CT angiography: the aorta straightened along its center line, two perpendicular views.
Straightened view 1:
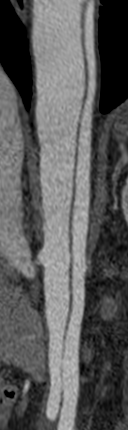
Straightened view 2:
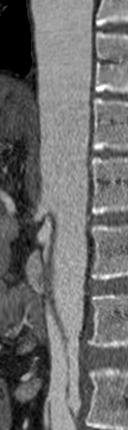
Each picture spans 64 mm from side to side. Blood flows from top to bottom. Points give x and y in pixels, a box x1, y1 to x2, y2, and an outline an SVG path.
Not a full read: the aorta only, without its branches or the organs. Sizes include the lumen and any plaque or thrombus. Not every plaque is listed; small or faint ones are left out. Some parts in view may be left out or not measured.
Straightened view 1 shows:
Aorta from the descending thoracic part to the abdominal part: x1=33 y1=0 x2=95 y2=429
- finding: dissected, with a true and a false lumen
- size: greatest width here about 30 mm
- true lumen: (x=70, y=348)
- false lumen: (x=59, y=62), about 310 HU
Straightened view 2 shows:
Aorta from the descending thoracic part to the abdominal part: x1=32 y1=0 x2=92 y2=429
- finding: dissection
- size: up to about 28 mm wide on this picture
- true lumen: (x=61, y=388)
- false lumen: (x=64, y=58), near 310 HU
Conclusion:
Dissection of the descending thoracic aorta and abdominal aorta.